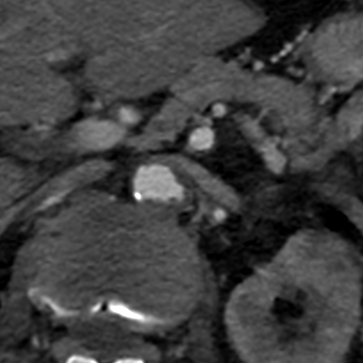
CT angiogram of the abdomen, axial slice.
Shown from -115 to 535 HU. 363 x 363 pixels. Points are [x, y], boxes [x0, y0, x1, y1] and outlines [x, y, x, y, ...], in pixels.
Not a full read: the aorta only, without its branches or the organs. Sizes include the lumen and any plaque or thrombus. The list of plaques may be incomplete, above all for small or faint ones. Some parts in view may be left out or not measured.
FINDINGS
Abdominal aorta [131, 162, 183, 203]: not aneurysmal, dissected or narrowed. Patent lumen: near 290 HU. Wall calcification: [137, 195], on the right posterior side.
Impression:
No aneurysm, dissection or stenosis here. Calcified plaque.